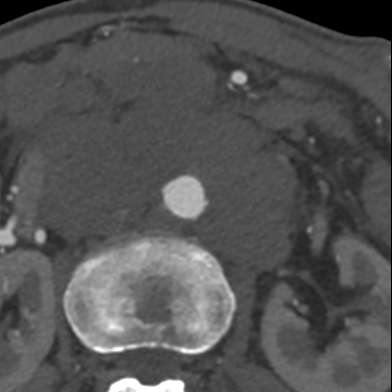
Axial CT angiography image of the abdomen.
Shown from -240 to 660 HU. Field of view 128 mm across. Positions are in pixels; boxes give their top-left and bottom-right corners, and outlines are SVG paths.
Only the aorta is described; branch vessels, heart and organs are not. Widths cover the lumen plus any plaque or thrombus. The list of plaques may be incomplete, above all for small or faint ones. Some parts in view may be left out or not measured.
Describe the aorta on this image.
Abdominal aorta: outline M179 177H194L202 187L204 206L195 217L175 215L164 202V187Z
- finding: no aneurysm, dissection or stenosis
- size: diameter about 14 mm